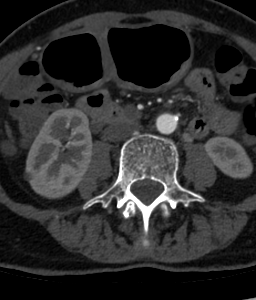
Axial CT angiography image of the abdomen.
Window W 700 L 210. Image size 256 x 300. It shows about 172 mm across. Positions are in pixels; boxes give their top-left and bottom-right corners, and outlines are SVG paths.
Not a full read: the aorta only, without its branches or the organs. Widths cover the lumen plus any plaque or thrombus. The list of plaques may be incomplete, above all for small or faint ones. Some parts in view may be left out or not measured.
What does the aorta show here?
Abdominal aorta x1=156 y1=113 x2=178 y2=133: single lumen, without aneurysm or stenosis, about 15 mm across. Lumen: about 360 HU. Calcified plaque: (x=176, y=118), on the left anterior side.